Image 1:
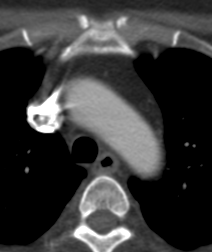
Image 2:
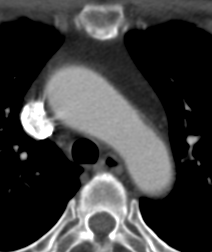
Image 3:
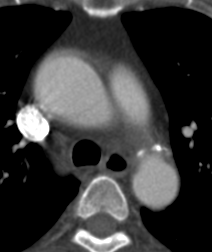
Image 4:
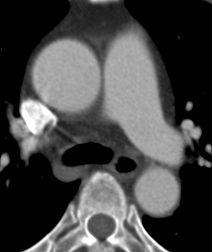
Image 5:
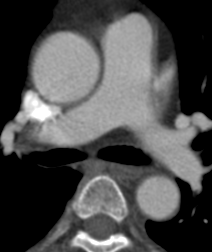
CT angiogram of the aorta, axial stack going downward.
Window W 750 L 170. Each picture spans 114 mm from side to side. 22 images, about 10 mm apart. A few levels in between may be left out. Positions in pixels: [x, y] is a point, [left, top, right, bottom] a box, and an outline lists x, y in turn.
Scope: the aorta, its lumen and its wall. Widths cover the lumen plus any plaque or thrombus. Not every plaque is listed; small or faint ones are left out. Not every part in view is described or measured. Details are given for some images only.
Image 4. Ascending aorta [34, 40, 98, 110]: borderline in width, below aneurysm size; no dissection or stenosis, 38 x 35 mm. Descending thoracic aorta [135, 165, 177, 212]: single lumen, without aneurysm or stenosis, about 25 mm across.
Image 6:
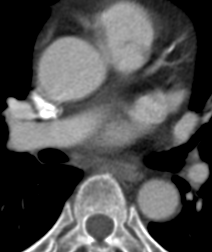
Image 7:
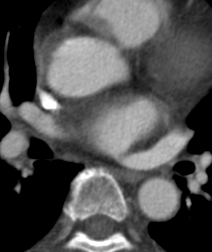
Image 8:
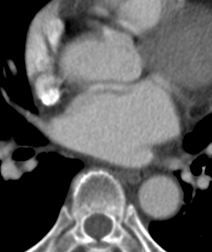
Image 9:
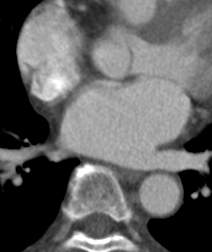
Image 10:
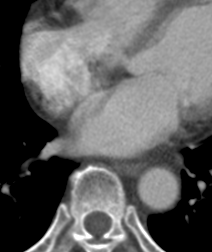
Image 6. Ascending aorta [40, 39, 105, 99]: single lumen, without aneurysm or stenosis, about 34 mm across. Descending thoracic aorta [138, 181, 176, 217]: not aneurysmal, dissected or narrowed, about 20 mm across.
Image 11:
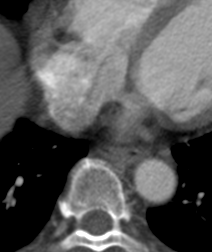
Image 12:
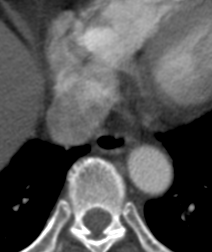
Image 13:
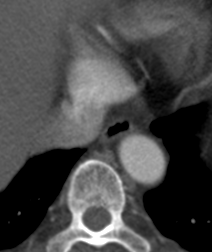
Image 11. Descending thoracic aorta [135, 160, 174, 200]: no aneurysm, dissection or stenosis, 23 x 21 mm.
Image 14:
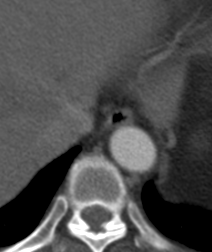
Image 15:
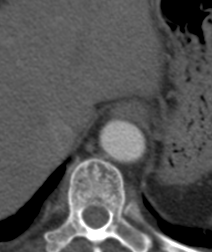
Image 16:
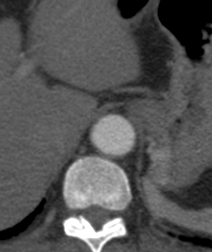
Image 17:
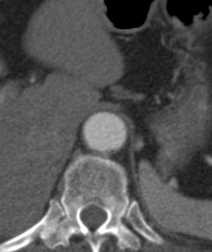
Image 15. Aorta [101, 121, 144, 160]: no aneurysm, dissection or stenosis, 25 x 21 mm.
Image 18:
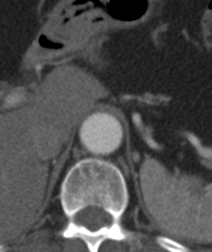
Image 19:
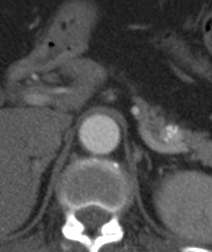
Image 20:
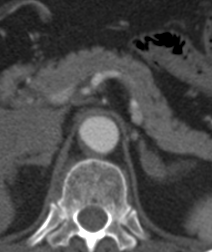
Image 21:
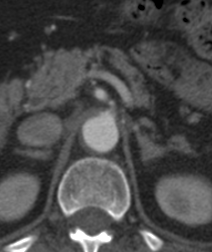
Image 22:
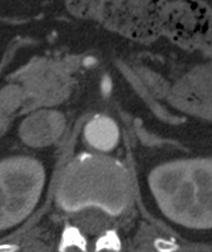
Image 21. Abdominal aorta [81, 116, 118, 151]: single lumen, without aneurysm or stenosis, diameter about 20 mm. Non-calcified plaque or thrombus: [88, 148], on the right posterior side.
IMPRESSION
Borderline calibre of the ascending aorta, seen from images 4 to 5. No dissection or stenosis on these images. Atherosclerosis, with calcified plaque and non-calcified plaque or thrombus.